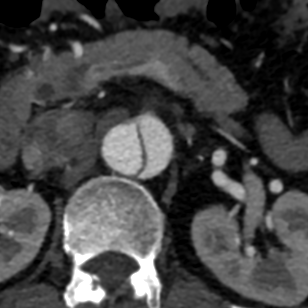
Transverse CT angiogram image through the aorta.
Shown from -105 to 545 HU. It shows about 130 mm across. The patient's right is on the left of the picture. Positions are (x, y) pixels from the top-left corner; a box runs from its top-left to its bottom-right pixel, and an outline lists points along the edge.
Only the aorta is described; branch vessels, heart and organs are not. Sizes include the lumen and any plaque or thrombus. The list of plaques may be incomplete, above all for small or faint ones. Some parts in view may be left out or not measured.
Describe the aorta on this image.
[{"segment": "aorta", "location": "(103, 117)-(172, 177)", "finding": "dissected, with a true and a false lumen", "size": "30 x 25 mm", "true lumen": "(120, 145), along the right wall", "false lumen": "outline (138, 117) (149, 117) (160, 122) (170, 135) (172, 151) (167, 164) (159, 172) (155, 173) (147, 164) (147, 152), on the left side, about 340 HU"}]